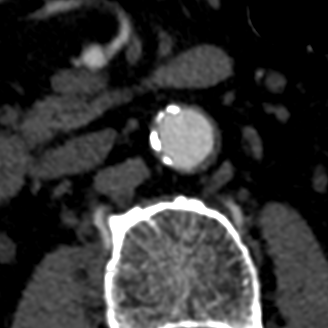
CT angiography of the abdomen, axial slice.
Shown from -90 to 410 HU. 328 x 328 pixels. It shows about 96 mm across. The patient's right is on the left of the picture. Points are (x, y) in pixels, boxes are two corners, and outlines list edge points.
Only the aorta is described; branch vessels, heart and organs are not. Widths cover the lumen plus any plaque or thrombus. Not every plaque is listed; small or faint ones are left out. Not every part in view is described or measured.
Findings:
Abdominal aorta (148, 105)-(210, 166): not aneurysmal, dissected or narrowed, 18 x 18 mm. Patent lumen: (186, 137). Calcified plaque: (154, 139), along the right wall; (161, 115), along the right anterior wall; (167, 160), along the right posterior wall; (172, 109), along the anterior wall.
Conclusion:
No aneurysm, dissection or stenosis here. Atherosclerosis, with aortic wall calcification.